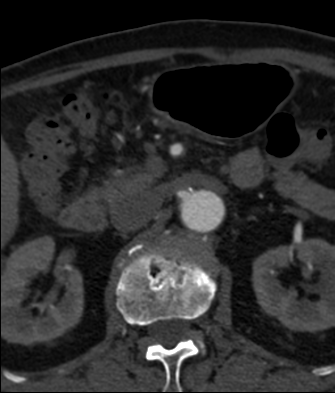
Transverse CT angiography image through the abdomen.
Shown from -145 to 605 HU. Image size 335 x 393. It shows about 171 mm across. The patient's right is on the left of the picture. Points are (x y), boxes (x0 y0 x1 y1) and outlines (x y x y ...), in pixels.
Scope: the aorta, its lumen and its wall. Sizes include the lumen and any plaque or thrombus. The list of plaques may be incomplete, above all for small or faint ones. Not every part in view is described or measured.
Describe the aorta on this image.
Abdominal aorta (182 191 223 231): single lumen, without aneurysm or stenosis, 22 x 21 mm.